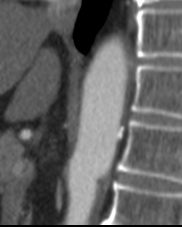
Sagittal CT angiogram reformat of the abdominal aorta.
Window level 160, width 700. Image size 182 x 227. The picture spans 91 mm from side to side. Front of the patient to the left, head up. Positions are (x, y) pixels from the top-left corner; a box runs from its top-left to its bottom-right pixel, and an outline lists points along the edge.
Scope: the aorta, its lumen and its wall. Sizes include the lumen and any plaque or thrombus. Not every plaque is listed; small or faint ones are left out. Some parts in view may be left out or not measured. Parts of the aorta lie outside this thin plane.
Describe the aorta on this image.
Aorta from the diaphragm to the abdominal part outline (115, 36) (122, 36) (126, 41) (128, 47) (125, 50) (130, 59) (129, 70) (124, 76) (130, 79) (130, 86) (122, 133) (114, 142) (108, 166) (111, 171) (105, 181) (98, 218) (93, 224) (66, 224) (71, 203) (69, 170) (79, 140) (84, 87) (95, 59): single lumen, without aneurysm or stenosis, greatest width here about 22 mm. Non-calcified wall material: outline (108, 171) (110, 173) (105, 181) (103, 198) (98, 207) (98, 218) (92, 224) (87, 224) (87, 217) (95, 198) (96, 180); (121, 122); (126, 96). Calcified plaque: (119, 134).